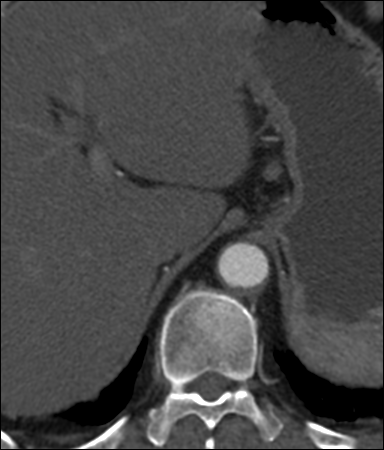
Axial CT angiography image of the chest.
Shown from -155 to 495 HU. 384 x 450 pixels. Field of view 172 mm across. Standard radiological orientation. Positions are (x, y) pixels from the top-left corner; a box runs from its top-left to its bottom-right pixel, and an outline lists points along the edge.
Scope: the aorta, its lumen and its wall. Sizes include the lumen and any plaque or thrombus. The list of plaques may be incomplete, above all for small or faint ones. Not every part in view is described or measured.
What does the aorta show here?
Descending aorta (221, 245)-(266, 285): single lumen, without aneurysm or stenosis, 21 x 18 mm.